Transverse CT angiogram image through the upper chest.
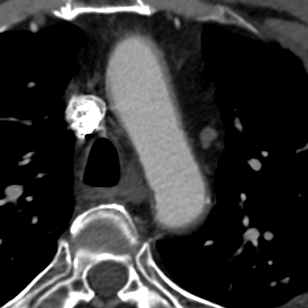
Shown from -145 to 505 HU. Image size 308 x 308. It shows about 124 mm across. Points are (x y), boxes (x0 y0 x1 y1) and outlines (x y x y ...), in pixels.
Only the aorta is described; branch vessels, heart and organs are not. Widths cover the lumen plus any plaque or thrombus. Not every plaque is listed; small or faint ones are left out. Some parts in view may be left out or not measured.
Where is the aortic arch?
Outline (129 38 138 38 150 48 160 68 188 152 198 172 208 180 208 216 186 234 165 231 151 219 148 200 153 189 138 149 114 107 107 69 116 48).
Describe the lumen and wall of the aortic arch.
Lumen: near 270 HU. Non-calcified wall material: (189 226); (207 188).
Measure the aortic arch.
Cut lengthwise, about 24 mm wide.
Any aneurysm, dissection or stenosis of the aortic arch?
No aneurysm, dissection or stenosis.